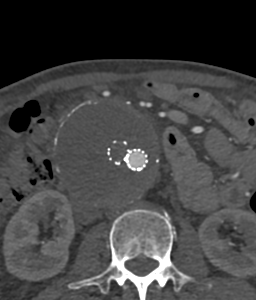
CT angiogram of the abdomen, axial slice.
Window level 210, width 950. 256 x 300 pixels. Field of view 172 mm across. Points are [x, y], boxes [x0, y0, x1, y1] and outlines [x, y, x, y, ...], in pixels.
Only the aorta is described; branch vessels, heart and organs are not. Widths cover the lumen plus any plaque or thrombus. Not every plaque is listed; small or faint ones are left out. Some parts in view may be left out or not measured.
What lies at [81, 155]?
Non-calcified plaque or thrombus in the abdominal aorta.
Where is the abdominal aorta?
[50, 99, 159, 208].
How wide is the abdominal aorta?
About 74 mm across.
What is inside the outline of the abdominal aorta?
Contrast-filled lumen: outline [133, 151, 140, 154, 142, 158, 139, 165, 131, 167, 128, 162, 128, 157, 129, 153], on the left side. Non-calcified plaque or thrombus: [81, 155], about 30 HU. Bright stent struts ring the lumen.
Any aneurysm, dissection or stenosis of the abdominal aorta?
Aneurysm.